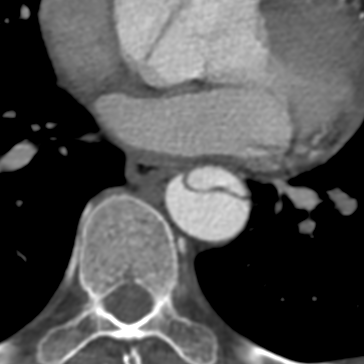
CT angiography of the chest, axial slice.
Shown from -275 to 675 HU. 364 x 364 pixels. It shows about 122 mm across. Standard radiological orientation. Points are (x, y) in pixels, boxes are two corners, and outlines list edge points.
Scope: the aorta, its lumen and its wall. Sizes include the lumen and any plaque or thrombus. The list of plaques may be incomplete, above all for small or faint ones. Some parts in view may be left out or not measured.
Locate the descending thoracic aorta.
Outline (204, 166) (218, 166) (230, 172) (244, 188) (248, 202) (242, 227) (234, 235) (218, 241) (200, 239) (184, 231) (172, 219) (166, 205) (168, 184) (178, 174).
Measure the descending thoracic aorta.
Diameter about 26 mm.
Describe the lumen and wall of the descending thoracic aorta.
True lumen: outline (204, 166) (230, 172) (243, 190) (232, 187) (227, 190) (216, 185) (210, 193) (198, 193) (188, 185) (188, 174), on the anterior side. False lumen: outline (174, 178) (180, 178) (188, 190) (198, 194) (232, 194) (246, 200) (248, 211) (242, 227) (234, 235) (218, 241) (200, 239) (184, 231) (172, 219) (166, 205) (166, 188), along the posterior wall, near 470 HU.
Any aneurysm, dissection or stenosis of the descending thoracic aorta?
Dissection, with two lumens.